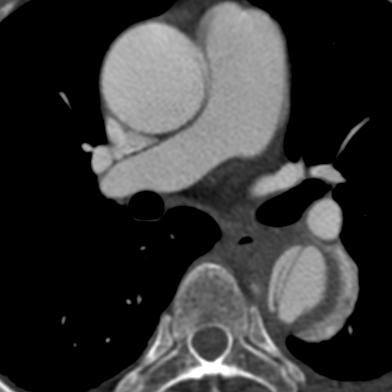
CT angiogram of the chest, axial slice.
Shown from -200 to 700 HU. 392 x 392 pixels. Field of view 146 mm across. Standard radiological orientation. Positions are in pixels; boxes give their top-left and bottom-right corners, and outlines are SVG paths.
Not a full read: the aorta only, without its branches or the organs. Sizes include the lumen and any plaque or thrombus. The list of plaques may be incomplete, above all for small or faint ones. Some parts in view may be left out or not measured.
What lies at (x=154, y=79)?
Contrast-filled lumen of the proximal ascending aorta.
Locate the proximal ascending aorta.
x1=102 y1=23 x2=207 y2=132.
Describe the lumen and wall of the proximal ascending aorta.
Contrast-filled lumen: near 400 HU.
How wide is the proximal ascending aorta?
41 x 40 mm.
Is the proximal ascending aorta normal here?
Mild dilatation; no dissection or stenosis.
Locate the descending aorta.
x1=246 y1=235 x2=340 y2=328.
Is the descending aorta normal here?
Dissected, with a true and a false lumen.
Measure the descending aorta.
37 x 30 mm.
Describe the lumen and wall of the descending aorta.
True lumen: (x=272, y=285), on the right posterior side. False lumen: outline M293 246L317 248L324 261L325 278L322 297L293 321L287 322L278 315V300L275 297L277 261Z, about 360 HU. Non-calcified plaque or thrombus: (x=266, y=259), along the right anterior wall; (x=331, y=298), on the left posterior side.
The ascending aorta is spared here and on the rest of the scan: Stanford type B.